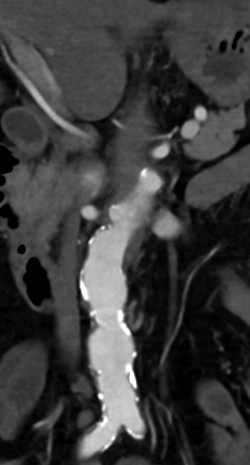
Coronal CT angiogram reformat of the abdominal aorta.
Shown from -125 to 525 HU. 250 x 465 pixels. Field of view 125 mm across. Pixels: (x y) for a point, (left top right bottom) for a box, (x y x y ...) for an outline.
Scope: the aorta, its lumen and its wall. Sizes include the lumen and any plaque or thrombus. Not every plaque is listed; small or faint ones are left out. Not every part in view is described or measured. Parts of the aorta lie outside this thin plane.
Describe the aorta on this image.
Abdominal aorta outline (121 153 144 155 147 162 139 164 153 165 149 168 160 172 157 176 158 185 116 185 119 182 116 180 117 176 111 174 124 166 116 164 120 160 128 159 120 157): non-enhancing wall thickening beside the lumen, cut off-center by this plane. Patent lumen: outline (147 170 156 174 159 179 157 185 139 184 144 179). Wall thickening: outline (122 153 144 155 146 162 139 164 141 166 136 173 139 182 137 185 119 185 116 180 117 176 114 172 124 166 119 161 128 159 122 157), about 70 HU. Calcified plaque: (143 172).
Abdominal aorta outline (116 186 158 186 152 222 124 274 124 331 137 352 137 422 101 422 102 402 89 365 89 337 98 327 78 289 87 241 104 224): no dissection or stenosis seen; the true width is hard to judge on this cut, greatest width here about 24 mm. Patent lumen: outline (139 186 156 189 136 210 114 271 125 276 125 300 116 310 133 345 126 379 140 419 111 422 97 381 103 374 89 353 89 337 102 320 90 305 82 269 94 237 114 225 110 211 133 202), near 350 HU. Non-calcified wall material: outline (117 186 136 186 137 195 132 201 114 203 111 199); outline (156 190 158 191 157 200 154 204 157 207 153 211 152 222 144 230 141 247 128 263 126 272 123 273 122 258 129 236 137 224 137 210 144 207 147 201 146 196). Calcified plaque: (84 291); (92 313); (100 396); (123 326); (127 332); (132 379).